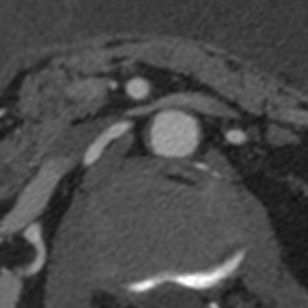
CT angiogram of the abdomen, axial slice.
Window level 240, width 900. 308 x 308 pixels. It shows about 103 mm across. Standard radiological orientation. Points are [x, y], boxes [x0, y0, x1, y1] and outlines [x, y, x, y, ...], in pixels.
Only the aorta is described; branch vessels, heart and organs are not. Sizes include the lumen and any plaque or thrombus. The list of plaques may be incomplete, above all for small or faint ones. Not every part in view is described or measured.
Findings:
Abdominal aorta outline [161, 112, 183, 112, 195, 120, 197, 143, 189, 153, 181, 157, 163, 157, 148, 146, 148, 127]: no aneurysm, dissection or stenosis, 18 x 15 mm.
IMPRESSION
No aneurysm, dissection or stenosis here.